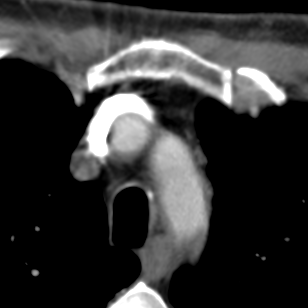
Transverse CT angiography image through the upper chest.
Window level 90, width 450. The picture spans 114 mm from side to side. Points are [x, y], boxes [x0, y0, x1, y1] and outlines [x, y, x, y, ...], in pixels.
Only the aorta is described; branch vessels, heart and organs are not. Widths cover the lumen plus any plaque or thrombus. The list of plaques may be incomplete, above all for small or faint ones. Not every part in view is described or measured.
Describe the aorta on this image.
Aortic arch: [154, 136, 205, 236]
- finding: no aneurysm, dissection or stenosis
- size: cut off-center by this plane